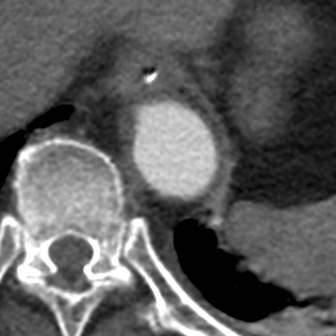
Transverse CT angiography image through the chest.
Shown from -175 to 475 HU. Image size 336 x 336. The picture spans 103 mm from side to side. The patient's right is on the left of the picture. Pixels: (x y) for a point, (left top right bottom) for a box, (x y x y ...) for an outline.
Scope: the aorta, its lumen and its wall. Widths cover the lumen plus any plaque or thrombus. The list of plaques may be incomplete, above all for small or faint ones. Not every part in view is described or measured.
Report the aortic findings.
Descending aorta (119 96 216 196): mildly dilated, measuring 32 by 30 mm. Patent lumen: outline (159 103 179 103 210 134 214 172 192 196 163 194 143 176 134 160 139 112 144 105), about 330 HU. Non-calcified plaque or thrombus: outline (135 110 138 123 134 128 138 132 131 154 150 184 148 187 139 185 128 174 119 154 121 130), on the right side, about 50 HU.